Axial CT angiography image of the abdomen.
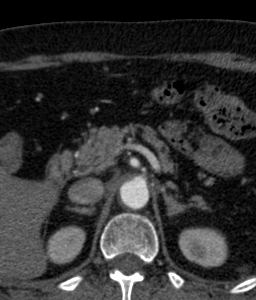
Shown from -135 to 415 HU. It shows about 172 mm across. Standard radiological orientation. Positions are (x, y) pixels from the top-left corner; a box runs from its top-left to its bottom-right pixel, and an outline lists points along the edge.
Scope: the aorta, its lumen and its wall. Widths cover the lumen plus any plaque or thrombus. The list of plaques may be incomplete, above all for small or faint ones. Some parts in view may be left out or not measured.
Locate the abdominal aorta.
(119, 180)-(148, 208).
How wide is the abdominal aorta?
21 x 19 mm.
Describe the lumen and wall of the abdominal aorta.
Lumen: near 290 HU.
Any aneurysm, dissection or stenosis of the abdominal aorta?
Not aneurysmal, dissected or narrowed.